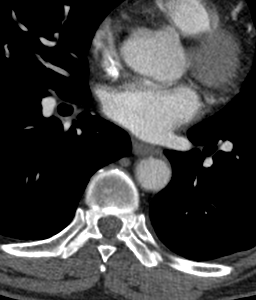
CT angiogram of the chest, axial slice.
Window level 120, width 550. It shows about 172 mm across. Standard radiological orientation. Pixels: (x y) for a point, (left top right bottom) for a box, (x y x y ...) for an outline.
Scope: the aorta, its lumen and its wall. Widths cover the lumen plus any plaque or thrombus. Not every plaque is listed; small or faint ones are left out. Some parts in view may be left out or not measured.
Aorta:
Descending thoracic aorta (133 153 170 191): single lumen, without aneurysm or stenosis, about 26 mm across. Patent lumen: (153 174). Non-calcified wall material: outline (146 153 160 153 164 155 168 161 165 162 162 160 161 156 155 158 150 155 147 158 143 158 135 167 134 177 133 164 138 157), along the anterior wall, near 10 HU.
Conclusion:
No aneurysm, dissection or stenosis here. Atherosclerosis, with non-calcified plaque or thrombus.